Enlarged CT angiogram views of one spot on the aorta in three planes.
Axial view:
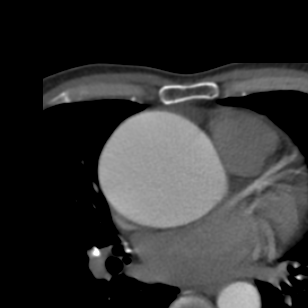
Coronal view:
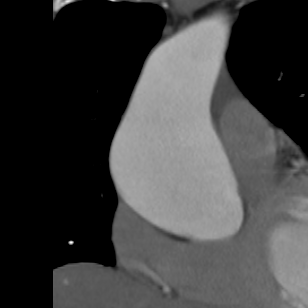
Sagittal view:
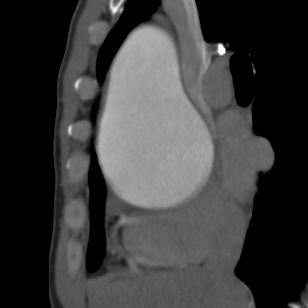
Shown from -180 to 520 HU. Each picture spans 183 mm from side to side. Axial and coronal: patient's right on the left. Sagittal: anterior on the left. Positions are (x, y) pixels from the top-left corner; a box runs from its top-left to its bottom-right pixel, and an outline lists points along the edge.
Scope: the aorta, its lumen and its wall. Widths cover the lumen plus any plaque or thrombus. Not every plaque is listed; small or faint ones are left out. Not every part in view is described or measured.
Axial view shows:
Proximal ascending aorta: outline (144, 111) (166, 111) (177, 114) (192, 123) (211, 141) (222, 165) (225, 177) (225, 193) (218, 203) (206, 213) (186, 224) (157, 227) (142, 225) (129, 220) (116, 212) (101, 187) (99, 181) (99, 161) (107, 141) (125, 121)
- finding: aneurysmal dilatation
- size: 75 x 68 mm
Descending thoracic aorta: outline (233, 282) (251, 284) (259, 295) (260, 307) (218, 307) (219, 292)
- finding: no aneurysm, dissection or stenosis
- size: partly outside the picture
- patent lumen: about 320 HU
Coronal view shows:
Ascending aorta: outline (217, 14) (225, 18) (227, 37) (210, 105) (206, 107) (210, 113) (213, 132) (221, 144) (219, 147) (224, 149) (228, 158) (235, 180) (236, 196) (240, 202) (126, 202) (112, 175) (110, 156) (113, 139) (130, 107) (144, 66) (161, 43) (184, 28)
- finding: aneurysmal
- size: up to about 61 mm wide on this picture
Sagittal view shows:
Ascending aorta: outline (141, 26) (155, 26) (171, 36) (178, 60) (181, 88) (212, 138) (212, 163) (203, 175) (207, 178) (203, 178) (201, 183) (111, 183) (102, 168) (97, 138) (101, 134) (99, 129) (102, 128) (103, 110) (111, 88) (111, 68) (124, 41)
- finding: aneurysm
- size: up to about 59 mm wide on this picture
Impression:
Aneurysm of the ascending aorta.